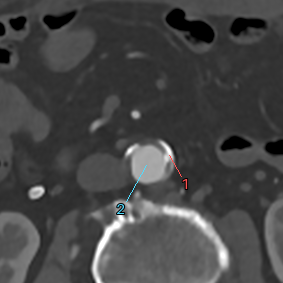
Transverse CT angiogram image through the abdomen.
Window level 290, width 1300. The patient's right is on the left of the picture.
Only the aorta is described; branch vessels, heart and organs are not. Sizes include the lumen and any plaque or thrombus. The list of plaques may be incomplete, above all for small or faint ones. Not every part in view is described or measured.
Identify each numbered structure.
1. Calcified plaque in the abdominal aorta.
2. Contrast-filled lumen of the abdominal aorta.
Wall thickening (plaque or thrombus) of the abdominal aorta. Aortic wall calcification.